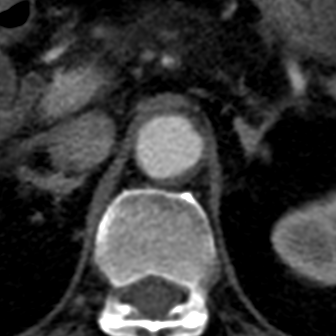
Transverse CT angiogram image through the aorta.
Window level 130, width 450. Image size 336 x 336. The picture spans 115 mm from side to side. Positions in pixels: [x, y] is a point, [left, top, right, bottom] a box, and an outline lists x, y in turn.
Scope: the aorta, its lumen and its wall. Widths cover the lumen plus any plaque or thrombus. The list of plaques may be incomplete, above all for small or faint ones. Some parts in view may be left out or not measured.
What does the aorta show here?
Aorta: outline [156, 117, 181, 117, 201, 139, 197, 159, 179, 173, 165, 177, 154, 177, 137, 154, 139, 132]
- finding: no aneurysm, dissection or stenosis
- size: measuring 22 by 21 mm
- patent lumen: about 210 HU